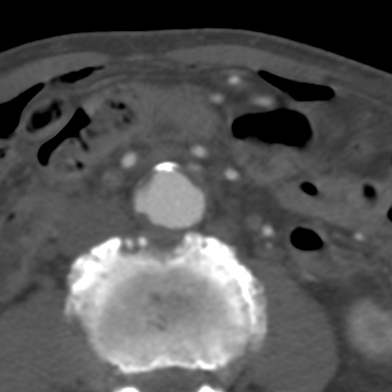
CT angiography of the abdomen, axial slice.
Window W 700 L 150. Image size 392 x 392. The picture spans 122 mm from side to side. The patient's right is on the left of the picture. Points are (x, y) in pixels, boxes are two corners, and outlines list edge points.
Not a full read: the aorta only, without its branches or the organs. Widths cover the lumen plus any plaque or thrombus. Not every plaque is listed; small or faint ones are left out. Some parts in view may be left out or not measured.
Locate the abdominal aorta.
(135, 160)-(205, 232).
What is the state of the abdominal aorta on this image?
Non-enhancing wall thickening beside the lumen.
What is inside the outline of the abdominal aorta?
Patent lumen: outline (161, 171) (179, 173) (203, 195) (200, 217) (189, 226) (172, 228) (137, 210) (139, 193) (147, 192) (156, 173), 65% of the cross-section, near 260 HU. Wall thickening: outline (152, 169) (155, 174) (147, 190) (136, 192) (139, 178), on the right anterior side; outline (180, 164) (189, 166) (200, 177) (202, 190) (193, 187) (177, 171), on the left anterior side. Calcified plaque: (166, 166), along the anterior wall.
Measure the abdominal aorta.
Diameter about 22 mm.